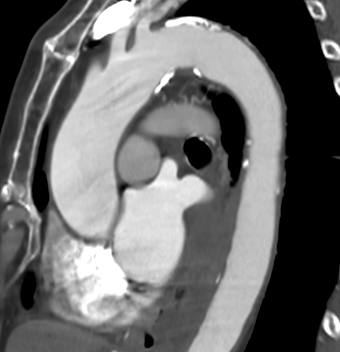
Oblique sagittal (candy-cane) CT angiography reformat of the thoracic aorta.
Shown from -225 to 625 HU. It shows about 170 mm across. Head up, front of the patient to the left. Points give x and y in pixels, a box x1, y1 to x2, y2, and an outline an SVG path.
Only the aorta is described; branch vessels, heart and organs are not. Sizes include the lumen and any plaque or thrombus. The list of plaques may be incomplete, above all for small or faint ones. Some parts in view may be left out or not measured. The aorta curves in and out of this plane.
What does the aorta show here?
Aorta from the ascending part to the diaphragm outline M176 17H202L242 40L264 68L279 104L277 164L283 176L277 233L228 351H189L219 290L215 283L227 273L237 195L244 162L251 158L248 111L227 84L185 64L147 97L116 142L112 214H62L51 186L57 135L87 80Z: single lumen, without aneurysm or stenosis, greatest width here about 32 mm. Non-calcified plaque or thrombus: (x=234, y=225); (x=239, y=199); (x=277, y=206). Calcified plaque: (x=164, y=80); (x=181, y=20); (x=196, y=71); (x=246, y=163).